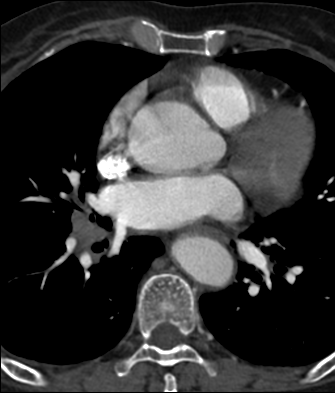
CT angiography of the chest, axial slice.
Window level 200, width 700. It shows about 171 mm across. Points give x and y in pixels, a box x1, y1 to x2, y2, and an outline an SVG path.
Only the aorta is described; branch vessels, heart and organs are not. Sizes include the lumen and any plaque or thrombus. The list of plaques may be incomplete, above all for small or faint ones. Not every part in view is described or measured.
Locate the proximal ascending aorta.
x1=127 y1=101 x2=220 y2=168.
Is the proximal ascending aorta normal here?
Borderline calibre; not dissected or narrowed.
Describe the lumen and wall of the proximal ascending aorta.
Patent lumen: near 320 HU.
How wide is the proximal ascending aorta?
Short axis about 35 mm (oblique cut).
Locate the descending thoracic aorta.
x1=170 y1=234 x2=236 y2=289.
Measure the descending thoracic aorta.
Short axis about 23 mm (oblique cut).
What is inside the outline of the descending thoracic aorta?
Patent lumen: near 310 HU.
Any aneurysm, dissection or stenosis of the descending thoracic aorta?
Single lumen, without aneurysm or stenosis.